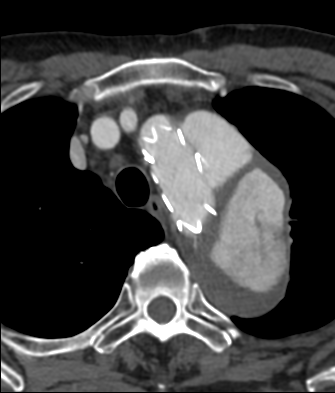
CT angiography of the upper chest, axial slice.
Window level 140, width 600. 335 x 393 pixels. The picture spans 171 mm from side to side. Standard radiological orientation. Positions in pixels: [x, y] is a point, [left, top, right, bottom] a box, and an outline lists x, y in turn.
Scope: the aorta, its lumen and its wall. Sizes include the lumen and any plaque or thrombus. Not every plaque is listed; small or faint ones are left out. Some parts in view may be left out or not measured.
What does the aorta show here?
[{"segment": "aortic arch", "location": "[132, 111, 289, 315]", "finding": "aneurysm with dissection", "size": "cut lengthwise, about 59 mm wide", "true lumen": "outline [155, 115, 169, 119, 182, 143, 188, 138, 197, 151, 190, 152, 192, 160, 199, 171, 205, 164, 213, 188, 213, 201, 203, 205, 205, 220, 186, 223, 186, 232, 182, 220, 170, 216, 176, 206, 162, 192, 152, 156, 139, 143, 143, 124], near 270 HU", "false lumen": "[221, 146]; [257, 199]", "non-calcified plaque or thrombus": "outline [253, 150, 286, 182, 287, 216, 283, 191, 255, 167, 237, 183, 210, 257, 240, 286, 266, 291, 284, 269, 285, 247, 273, 233, 286, 223, 289, 283, 268, 312, 232, 315, 208, 297, 179, 250, 176, 230, 192, 233, 195, 245, 207, 215, 216, 214, 214, 188, 249, 162]"}]